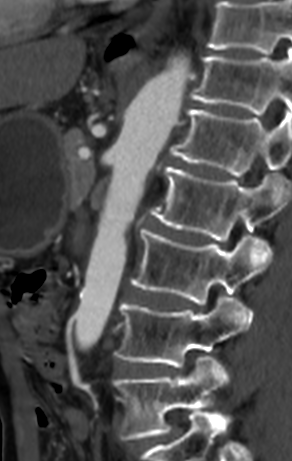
CT angiography of the abdomen, sagittal view.
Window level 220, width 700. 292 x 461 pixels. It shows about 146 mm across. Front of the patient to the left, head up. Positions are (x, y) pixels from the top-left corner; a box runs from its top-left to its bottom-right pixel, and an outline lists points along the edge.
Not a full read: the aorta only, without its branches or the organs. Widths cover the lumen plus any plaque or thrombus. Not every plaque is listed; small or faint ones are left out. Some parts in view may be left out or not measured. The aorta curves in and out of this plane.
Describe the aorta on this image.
Aorta from the diaphragm to the abdominal part: outline (173, 56) (186, 56) (194, 76) (184, 86) (179, 121) (147, 173) (134, 219) (125, 231) (126, 261) (110, 314) (97, 341) (80, 347) (74, 333) (76, 310) (112, 173) (109, 149) (122, 128) (123, 110) (147, 80) (166, 69)
- finding: not aneurysmal, dissected or narrowed
- size: greatest width here about 25 mm
- wall calcification: (81, 295)